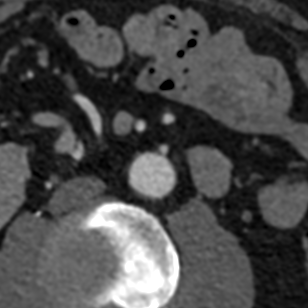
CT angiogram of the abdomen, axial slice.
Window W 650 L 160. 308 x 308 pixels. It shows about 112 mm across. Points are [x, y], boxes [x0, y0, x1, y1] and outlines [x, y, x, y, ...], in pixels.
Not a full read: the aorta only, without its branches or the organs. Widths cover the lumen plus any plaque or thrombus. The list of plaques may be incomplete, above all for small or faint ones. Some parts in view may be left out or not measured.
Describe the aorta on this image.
Abdominal aorta: outline [142, 154, 162, 156, 174, 173, 170, 188, 160, 196, 146, 194, 131, 183, 131, 169]
- finding: no aneurysm, dissection or stenosis
- size: about 16 mm across
- contrast-filled lumen: about 260 HU